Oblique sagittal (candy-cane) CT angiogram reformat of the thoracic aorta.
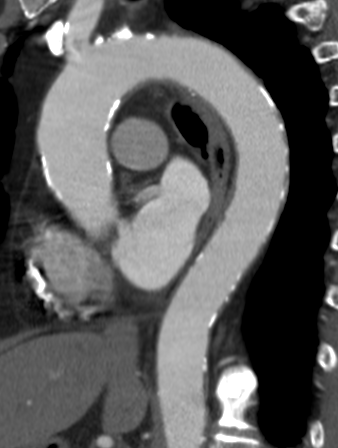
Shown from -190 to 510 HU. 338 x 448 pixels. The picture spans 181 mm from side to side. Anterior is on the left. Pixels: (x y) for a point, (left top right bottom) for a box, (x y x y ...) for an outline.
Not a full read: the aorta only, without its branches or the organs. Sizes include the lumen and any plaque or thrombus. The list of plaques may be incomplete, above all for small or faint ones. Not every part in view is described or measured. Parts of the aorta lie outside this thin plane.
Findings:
Aorta from the ascending part to the diaphragm (38 28 288 447): borderline in width in the ascending part, below aneurysm size; no dissection or stenosis, up to about 36 mm wide on this picture. Non-calcified plaque or thrombus: (205 384); (207 424); (231 194). Wall calcification: (44 162); (108 166); (116 104); (124 33); (212 319); (270 102).
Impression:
Borderline calibre of the ascending aorta. Atherosclerosis, with calcified plaque and non-calcified plaque or thrombus.